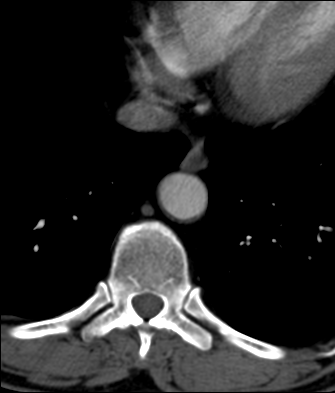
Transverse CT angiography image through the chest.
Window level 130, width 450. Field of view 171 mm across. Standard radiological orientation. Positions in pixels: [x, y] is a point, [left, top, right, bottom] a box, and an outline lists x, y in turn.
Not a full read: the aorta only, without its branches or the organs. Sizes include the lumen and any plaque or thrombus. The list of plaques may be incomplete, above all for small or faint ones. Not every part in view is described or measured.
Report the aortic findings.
Descending thoracic aorta: outline [173, 174, 186, 174, 197, 178, 202, 183, 206, 193, 206, 202, 205, 207, 198, 214, 189, 218, 178, 218, 162, 204, 161, 184]
- finding: single lumen, without aneurysm or stenosis
- size: 25 x 22 mm